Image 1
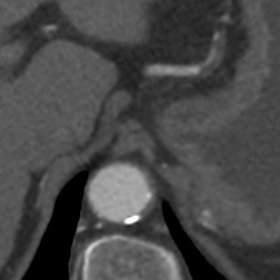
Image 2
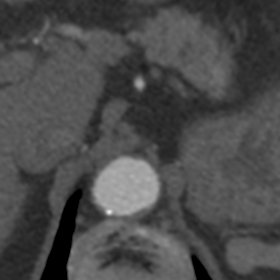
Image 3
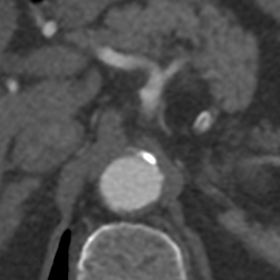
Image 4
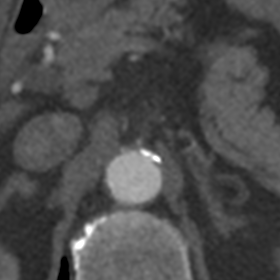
CT angiogram of the aorta, axial stack going downward.
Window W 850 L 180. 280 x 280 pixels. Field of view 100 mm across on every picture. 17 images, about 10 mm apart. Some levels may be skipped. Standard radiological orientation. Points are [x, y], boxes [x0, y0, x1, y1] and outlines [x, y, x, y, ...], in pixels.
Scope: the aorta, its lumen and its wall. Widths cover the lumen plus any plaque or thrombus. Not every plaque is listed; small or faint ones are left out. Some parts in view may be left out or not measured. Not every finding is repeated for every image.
Image 4. Aorta outline [122, 148, 144, 148, 160, 159, 160, 186, 150, 198, 127, 202, 112, 194, 108, 185, 108, 168]: not aneurysmal, dissected or narrowed, about 20 mm across. Calcified plaque: [156, 158], along the left anterior wall.
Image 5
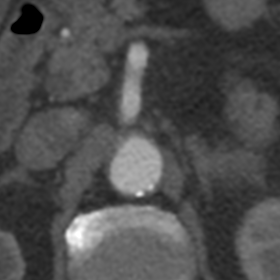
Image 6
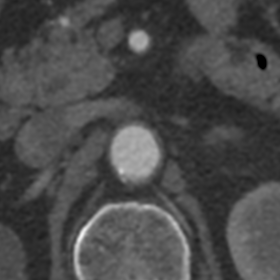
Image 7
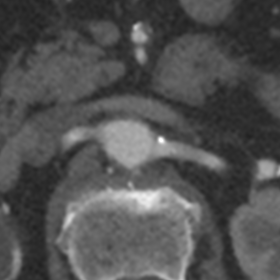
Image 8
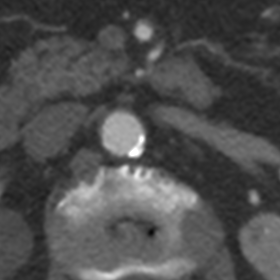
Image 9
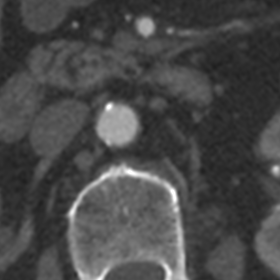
Image 9. Abdominal aorta outline [108, 102, 127, 107, 135, 119, 135, 132, 121, 144, 109, 144, 99, 134, 101, 107]: single lumen, without aneurysm or stenosis, 16 x 13 mm. Calcified plaque: [109, 106], on the anterior side.
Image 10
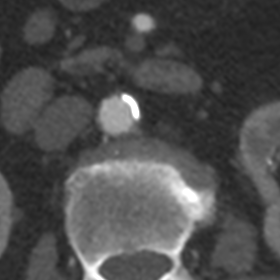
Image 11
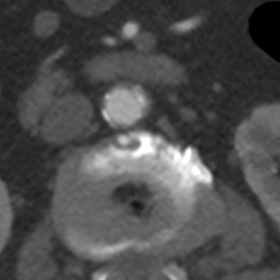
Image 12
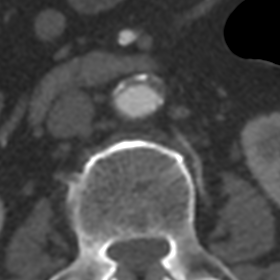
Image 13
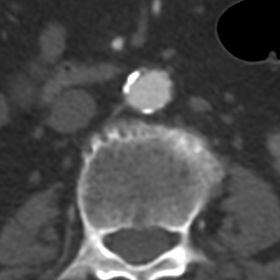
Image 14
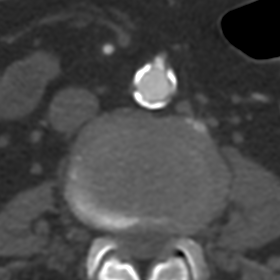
Image 14. Abdominal aorta outline [146, 64, 163, 64, 175, 76, 175, 90, 159, 108, 148, 108, 134, 96, 134, 76]: single lumen, without aneurysm or stenosis, diameter about 16 mm. Contrast-filled lumen: [154, 86]. Calcified plaque: [138, 96], on the right posterior side; [139, 74], on the right anterior side; [171, 76], along the left wall.
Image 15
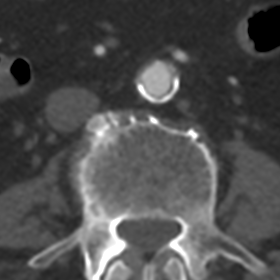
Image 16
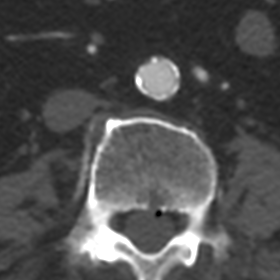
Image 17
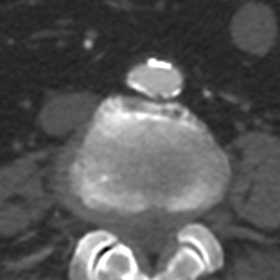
Image 17. Abdominal aorta outline [146, 60, 163, 60, 175, 68, 180, 75, 180, 91, 176, 95, 154, 97, 136, 91, 127, 83, 127, 75]: no aneurysm, dissection or stenosis, short axis about 14 mm, close to where it divides. Contrast-filled lumen: [160, 79]. Calcified plaque: [136, 86], on the right posterior side; [161, 64], on the anterior side.
Conclusion:
No aneurysm, dissection or stenosis on these images. Atherosclerosis, with calcified plaque and non-calcified plaque or thrombus.